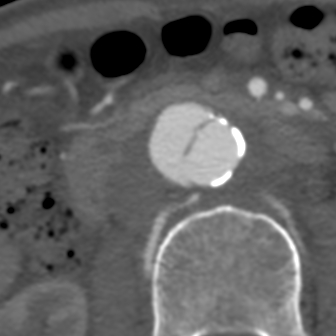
Axial CT angiography image of the abdomen.
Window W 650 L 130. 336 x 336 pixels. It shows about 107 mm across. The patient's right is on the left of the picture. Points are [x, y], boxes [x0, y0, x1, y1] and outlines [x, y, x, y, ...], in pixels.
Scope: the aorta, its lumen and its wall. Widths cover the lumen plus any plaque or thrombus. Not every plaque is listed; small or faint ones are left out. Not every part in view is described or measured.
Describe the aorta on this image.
Abdominal aorta [150, 104, 244, 185]: dissection, measuring 31 by 26 mm. True lumen: outline [206, 118, 227, 129, 240, 161, 222, 166, 221, 174, 207, 185, 199, 185, 188, 178, 184, 155, 190, 149, 188, 140, 205, 125], on the left posterior side. False lumen: [173, 134], along the right wall, about 280 HU. Wall calcification: [221, 180], along the left posterior wall; [240, 141], along the left wall.